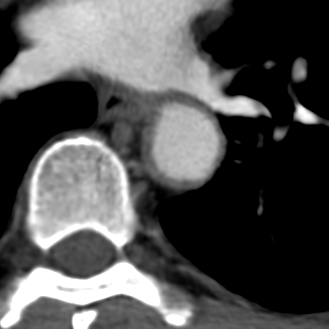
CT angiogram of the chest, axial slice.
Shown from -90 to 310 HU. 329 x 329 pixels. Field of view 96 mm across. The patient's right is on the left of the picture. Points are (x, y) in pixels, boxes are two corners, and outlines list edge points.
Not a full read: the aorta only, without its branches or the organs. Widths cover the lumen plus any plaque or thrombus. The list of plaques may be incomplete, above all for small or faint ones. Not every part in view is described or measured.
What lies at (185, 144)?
Contrast-filled lumen of the descending thoracic aorta.
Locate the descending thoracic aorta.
Outline (165, 105) (193, 107) (223, 128) (223, 163) (195, 189) (167, 186) (146, 172) (146, 126) (151, 114).
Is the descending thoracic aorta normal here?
No aneurysm, dissection or stenosis.
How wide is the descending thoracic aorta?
Diameter about 24 mm.
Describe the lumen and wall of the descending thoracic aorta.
Contrast-filled lumen: outline (165, 105) (186, 105) (203, 112) (219, 135) (219, 151) (202, 180) (175, 180) (155, 165) (153, 135), near 200 HU. Non-calcified plaque or thrombus: outline (155, 110) (160, 116) (154, 126) (150, 152) (157, 170) (172, 178) (175, 186) (158, 182) (146, 172) (144, 135), on the right side; (189, 185), on the posterior side; (219, 160), on the left side.